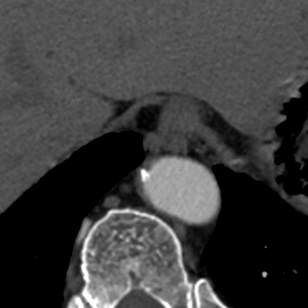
Transverse CT angiogram image through the aorta.
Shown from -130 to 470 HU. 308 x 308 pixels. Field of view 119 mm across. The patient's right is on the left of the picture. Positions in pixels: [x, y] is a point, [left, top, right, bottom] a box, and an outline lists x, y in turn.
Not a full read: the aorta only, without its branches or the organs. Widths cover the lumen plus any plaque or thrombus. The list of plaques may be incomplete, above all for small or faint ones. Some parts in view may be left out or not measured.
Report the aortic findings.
Aorta: [136, 158, 218, 223]
- finding: single lumen, without aneurysm or stenosis
- size: short axis about 24 mm (oblique cut)
- lumen: near 250 HU
- non-calcified wall material: [139, 188], on the right side
- wall calcification: [143, 173], on the right anterior side